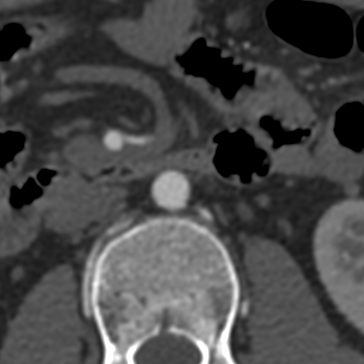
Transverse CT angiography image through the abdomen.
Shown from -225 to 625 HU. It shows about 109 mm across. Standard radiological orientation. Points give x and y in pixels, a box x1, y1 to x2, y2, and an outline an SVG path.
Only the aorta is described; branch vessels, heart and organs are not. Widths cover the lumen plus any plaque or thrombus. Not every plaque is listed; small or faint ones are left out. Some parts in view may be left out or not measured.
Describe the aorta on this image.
Abdominal aorta: x1=155 y1=173 x2=185 y2=205
- finding: not aneurysmal, dissected or narrowed
- size: diameter about 10 mm